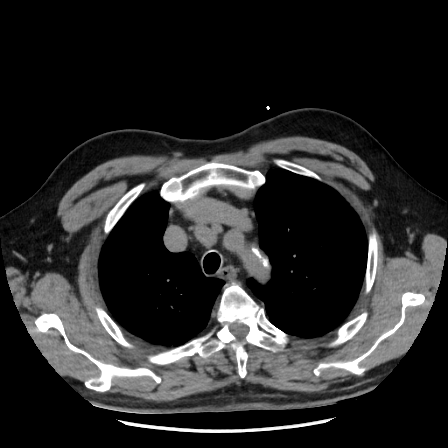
CT of the upper chest, axial slice.
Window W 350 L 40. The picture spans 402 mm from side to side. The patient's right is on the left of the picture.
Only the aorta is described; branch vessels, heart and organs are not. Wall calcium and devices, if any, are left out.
Aortic parts shown: aortic arch.
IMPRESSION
No intravenous contrast. The aortic blood measures about 40 HU. No significant aortic disease.